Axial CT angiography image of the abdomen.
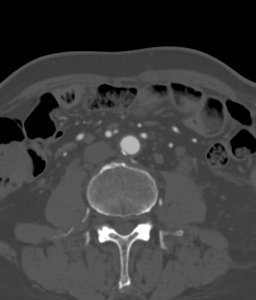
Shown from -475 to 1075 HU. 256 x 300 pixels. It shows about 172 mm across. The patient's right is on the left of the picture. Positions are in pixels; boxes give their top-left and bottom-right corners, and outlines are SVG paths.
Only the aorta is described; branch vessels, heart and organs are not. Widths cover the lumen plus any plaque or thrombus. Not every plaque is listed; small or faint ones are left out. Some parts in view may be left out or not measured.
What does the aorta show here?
Abdominal aorta x1=120 y1=136 x2=139 y2=154: not aneurysmal, dissected or narrowed, diameter about 13 mm. Patent lumen: near 640 HU.